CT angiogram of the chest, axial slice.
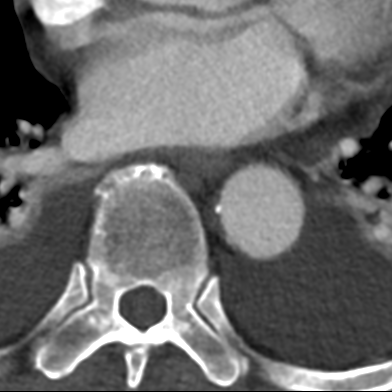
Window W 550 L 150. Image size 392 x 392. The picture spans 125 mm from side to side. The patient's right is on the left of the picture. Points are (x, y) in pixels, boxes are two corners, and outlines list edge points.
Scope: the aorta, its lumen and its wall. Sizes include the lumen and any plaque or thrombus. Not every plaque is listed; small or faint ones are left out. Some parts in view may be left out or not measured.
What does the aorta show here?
Descending thoracic aorta (211, 165)-(302, 259): not aneurysmal, dissected or narrowed, measuring 30 by 29 mm. Lumen: about 230 HU. Non-calcified wall material: outline (212, 215) (221, 217) (226, 238) (220, 239) (211, 227), on the right side, near 40 HU. Calcified plaque: (218, 209), along the right wall.